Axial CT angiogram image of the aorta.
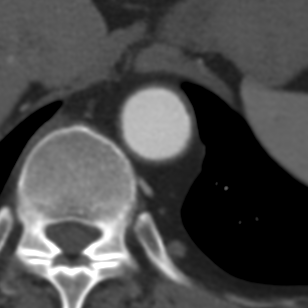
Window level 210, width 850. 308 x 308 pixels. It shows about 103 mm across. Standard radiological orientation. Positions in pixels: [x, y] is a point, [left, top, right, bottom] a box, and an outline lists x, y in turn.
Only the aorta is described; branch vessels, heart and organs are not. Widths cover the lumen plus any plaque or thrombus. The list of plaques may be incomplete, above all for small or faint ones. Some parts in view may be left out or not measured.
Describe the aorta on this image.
Aorta outline [143, 89, 166, 89, 174, 93, 188, 115, 188, 137, 184, 147, 174, 155, 160, 159, 143, 157, 134, 152, 123, 137, 123, 107]: not aneurysmal, dissected or narrowed, 24 x 23 mm.